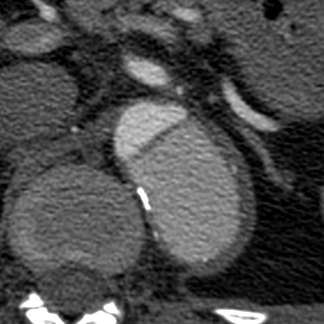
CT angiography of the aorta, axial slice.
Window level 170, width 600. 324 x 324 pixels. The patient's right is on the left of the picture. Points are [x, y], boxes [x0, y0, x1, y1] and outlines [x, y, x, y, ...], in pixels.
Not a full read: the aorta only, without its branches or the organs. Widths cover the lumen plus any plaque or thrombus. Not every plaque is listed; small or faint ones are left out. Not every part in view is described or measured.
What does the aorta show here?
[{"segment": "aorta", "location": "[114, 73, 237, 263]", "finding": "dissected, with a true and a false lumen", "true lumen": "outline [139, 100, 177, 103, 187, 113, 187, 122, 171, 135, 166, 130, 158, 134, 154, 139, 160, 144, 154, 147, 151, 141, 145, 147, 151, 153, 129, 170, 114, 150, 114, 133, 121, 110], about 290 HU", "false lumen": "outline [189, 121, 196, 122, 205, 136, 220, 148, 219, 155, 230, 170, 237, 193, 237, 228, 233, 239, 212, 256, 193, 263, 179, 259, 167, 249, 160, 228, 150, 213, 149, 196, 153, 193, 148, 193, 130, 178, 130, 173, 145, 158], near 180 HU", "wall calcification": "[144, 198]"}]